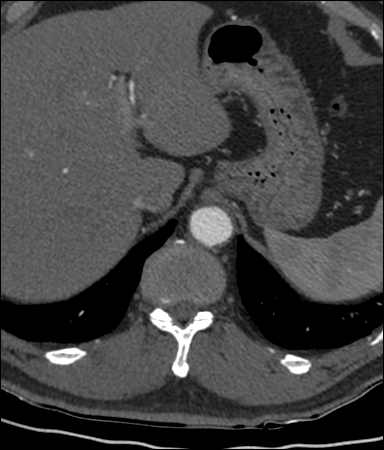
Transverse CT angiography image through the aorta.
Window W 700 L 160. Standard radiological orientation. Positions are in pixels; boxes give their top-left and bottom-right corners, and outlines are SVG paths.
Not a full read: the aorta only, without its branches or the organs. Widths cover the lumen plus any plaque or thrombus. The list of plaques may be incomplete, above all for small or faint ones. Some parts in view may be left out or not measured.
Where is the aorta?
Outline M201 209H218L225 214L230 224V233L225 239L215 243H205L194 235L192 231V216Z.
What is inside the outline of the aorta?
Lumen: near 320 HU.
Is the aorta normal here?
No aneurysm, dissection or stenosis.